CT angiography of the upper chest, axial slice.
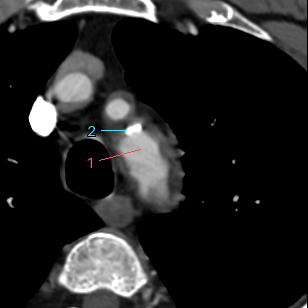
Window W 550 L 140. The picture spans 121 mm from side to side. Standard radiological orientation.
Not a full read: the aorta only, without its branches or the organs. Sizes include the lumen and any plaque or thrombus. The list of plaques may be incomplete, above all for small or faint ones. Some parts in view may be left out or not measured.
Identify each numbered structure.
1. Lumen of the aortic arch.
2. Wall calcification in the aortic arch.
No aneurysm, dissection or stenosis here. Atherosclerosis, with calcified plaque.